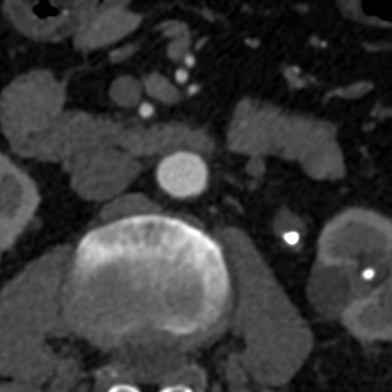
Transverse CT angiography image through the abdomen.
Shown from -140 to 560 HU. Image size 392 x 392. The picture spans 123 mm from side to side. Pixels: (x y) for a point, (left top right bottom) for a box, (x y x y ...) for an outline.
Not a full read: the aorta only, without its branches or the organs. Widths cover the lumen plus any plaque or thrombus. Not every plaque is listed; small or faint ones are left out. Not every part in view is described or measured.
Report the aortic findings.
Abdominal aorta: outline (176 152 196 154 205 165 205 185 196 193 173 196 157 178 159 165)
- finding: single lumen, without aneurysm or stenosis
- size: 16 x 14 mm